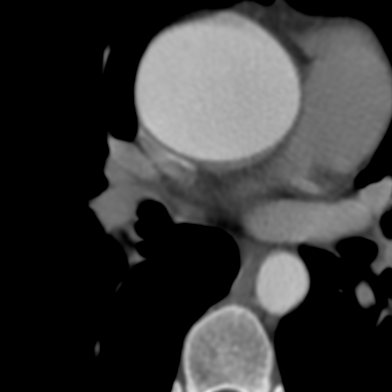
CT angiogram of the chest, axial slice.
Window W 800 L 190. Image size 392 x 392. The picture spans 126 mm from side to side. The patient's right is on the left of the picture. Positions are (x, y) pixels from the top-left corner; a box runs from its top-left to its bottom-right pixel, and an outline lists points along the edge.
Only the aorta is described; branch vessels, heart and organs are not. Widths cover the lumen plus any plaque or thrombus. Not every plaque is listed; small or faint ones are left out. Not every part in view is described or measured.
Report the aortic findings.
[{"segment": "proximal ascending aorta", "location": "outline (209, 20) (251, 22) (282, 49) (297, 78) (297, 112) (291, 124) (269, 146) (241, 158) (209, 160) (178, 152) (151, 133) (138, 110) (138, 74) (151, 45) (174, 28)", "finding": "aneurysmal", "size": "short axis about 46 mm (oblique cut)", "patent lumen": "near 330 HU"},
{"segment": "descending aorta", "location": "outline (273, 255) (291, 255) (305, 271) (303, 295) (282, 312) (272, 312) (259, 299) (259, 273)", "finding": "not aneurysmal, dissected or narrowed", "size": "about 15 mm wide, cut at a slant", "patent lumen": "about 360 HU"}]